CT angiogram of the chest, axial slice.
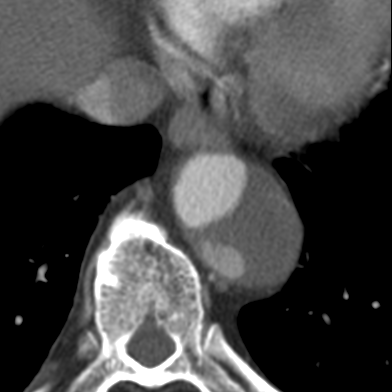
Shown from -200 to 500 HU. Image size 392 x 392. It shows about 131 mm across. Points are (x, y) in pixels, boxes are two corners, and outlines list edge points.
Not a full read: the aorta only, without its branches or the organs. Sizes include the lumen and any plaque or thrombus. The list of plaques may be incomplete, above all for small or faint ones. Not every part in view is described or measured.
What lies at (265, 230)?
Non-calcified wall material in the descending aorta.
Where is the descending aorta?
(171, 152)-(301, 284).
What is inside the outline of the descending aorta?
True lumen: outline (198, 152) (233, 155) (245, 163) (246, 179) (239, 202) (230, 211) (202, 227) (186, 227) (173, 207) (173, 187) (181, 169), on the right anterior side. False lumen: outline (226, 254) (241, 257) (240, 267) (233, 269) (232, 276) (220, 270) (220, 262), on the posterior side, about 190 HU. Non-calcified wall material: outline (246, 158) (260, 162) (271, 171) (299, 215) (299, 253) (289, 271) (270, 284) (234, 284) (232, 278) (242, 273) (242, 257) (232, 247) (212, 248) (208, 241) (202, 252) (197, 253) (185, 233) (186, 228) (202, 232) (204, 226) (224, 216) (240, 202) (248, 178), on the left posterior side, near 40 HU.
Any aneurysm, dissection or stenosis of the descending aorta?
Dissection.
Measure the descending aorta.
About 37 mm wide, cut at a slant.